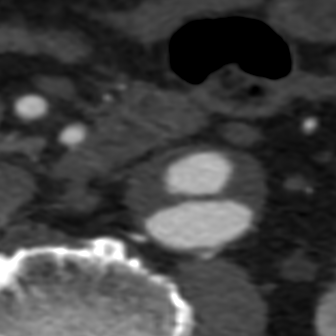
Axial CT angiography image of the abdomen.
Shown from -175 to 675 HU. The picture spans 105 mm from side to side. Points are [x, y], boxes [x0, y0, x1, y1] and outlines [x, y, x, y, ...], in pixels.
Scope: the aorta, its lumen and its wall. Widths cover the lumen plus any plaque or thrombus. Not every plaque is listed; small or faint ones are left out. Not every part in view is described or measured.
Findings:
Abdominal aorta [128, 146, 262, 248]: dissection, with two lumens, short axis about 32 mm (oblique cut). True lumen: outline [210, 200, 242, 204, 252, 212, 250, 224, 217, 246, 191, 248, 169, 246, 145, 226, 145, 220, 158, 211, 167, 209, 172, 219, 177, 216, 174, 208, 178, 204], on the posterior side. False lumen: outline [195, 153, 217, 153, 230, 164, 224, 185, 216, 193, 172, 193, 165, 179, 167, 170], on the anterior side, near 420 HU. Non-calcified plaque or thrombus: [148, 193], along the right wall; [244, 185], along the left wall.
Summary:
Dissection of the abdominal aorta.